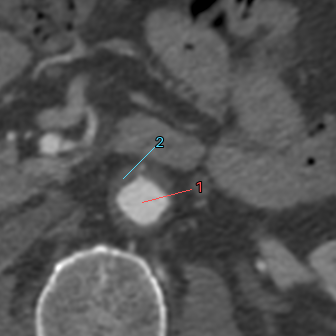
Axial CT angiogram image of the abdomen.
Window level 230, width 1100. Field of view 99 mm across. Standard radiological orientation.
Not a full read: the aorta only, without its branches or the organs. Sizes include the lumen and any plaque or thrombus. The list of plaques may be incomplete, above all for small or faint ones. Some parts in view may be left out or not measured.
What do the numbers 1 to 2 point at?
1. Contrast-filled lumen of the abdominal aorta.
2. Non-calcified plaque or thrombus in the abdominal aorta.
No aneurysm, dissection or stenosis here. Non-calcified plaque or thrombus.